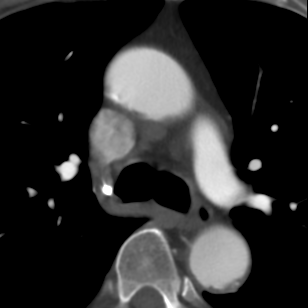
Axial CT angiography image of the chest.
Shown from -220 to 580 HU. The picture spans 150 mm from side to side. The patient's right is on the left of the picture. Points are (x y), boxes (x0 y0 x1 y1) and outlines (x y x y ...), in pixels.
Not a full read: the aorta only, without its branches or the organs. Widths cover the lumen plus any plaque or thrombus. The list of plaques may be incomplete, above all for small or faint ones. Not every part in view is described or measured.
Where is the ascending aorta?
(107 49 191 118).
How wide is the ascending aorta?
Short axis about 34 mm (oblique cut).
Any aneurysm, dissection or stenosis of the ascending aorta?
Not aneurysmal, dissected or narrowed.
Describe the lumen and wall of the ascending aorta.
Lumen: near 390 HU.
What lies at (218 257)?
Lumen of the descending thoracic aorta.
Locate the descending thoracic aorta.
(190 229 246 290).
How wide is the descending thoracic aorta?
About 29 mm across.
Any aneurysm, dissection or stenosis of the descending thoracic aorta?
No aneurysm, dissection or stenosis.
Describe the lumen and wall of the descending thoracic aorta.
Lumen: about 340 HU.